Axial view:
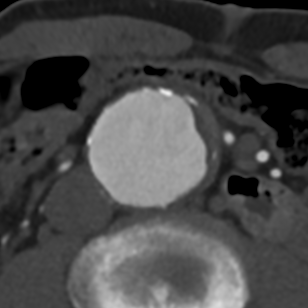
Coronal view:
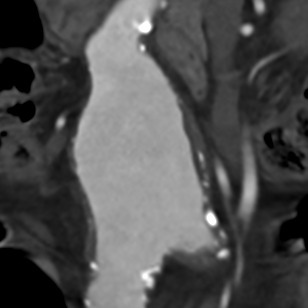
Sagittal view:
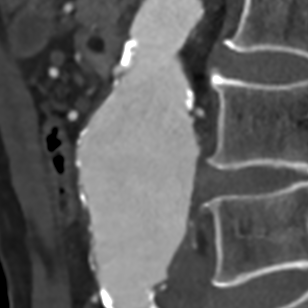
Enlarged CT angiogram views of one spot on the aorta in three planes.
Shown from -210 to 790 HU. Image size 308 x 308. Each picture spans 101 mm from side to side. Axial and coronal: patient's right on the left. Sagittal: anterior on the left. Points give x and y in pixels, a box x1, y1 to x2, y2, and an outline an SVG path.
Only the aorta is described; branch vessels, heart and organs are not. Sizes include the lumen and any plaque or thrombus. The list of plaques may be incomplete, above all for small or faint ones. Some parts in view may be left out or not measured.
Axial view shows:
[{"segment": "abdominal aorta", "location": "outline M135 89H179L189 93L209 113L222 146V154L207 183L193 197L168 208L126 206L103 197L82 148V140L97 113Z", "finding": "aneurysm", "size": "diameter about 42 mm", "non-calcified plaque or thrombus": "(x=205, y=126), on the left side"}]
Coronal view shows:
[{"segment": "abdominal aorta", "location": "outline M118 0H164L143 38L145 51L182 93L180 110L198 119L192 125L206 146L208 202L213 224L223 229L220 256L210 248L95 255V233L87 229L91 212L71 171L69 146L91 94L85 46Z", "finding": "aneurysmal", "size": "greatest width here about 42 mm", "non-calcified plaque or thrombus": "(x=196, y=142)", "calcified plaque": "(x=145, y=28); (x=211, y=219); (x=222, y=253)"}]
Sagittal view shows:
[{"segment": "abdominal aorta", "location": "outline M142 1L189 36L178 58L201 114L193 118L201 149L191 196L195 223L168 274H96L90 218L78 194L76 142L110 93Z", "finding": "aneurysmal dilatation", "size": "greatest width here about 40 mm", "calcified plaque": "(x=82, y=197); (x=125, y=59); (x=189, y=93)"}]
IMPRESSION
Aneurysm of the abdominal aorta. Calcified and non-calcified wall material.